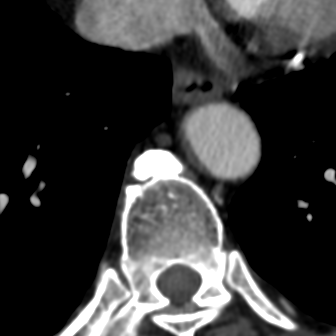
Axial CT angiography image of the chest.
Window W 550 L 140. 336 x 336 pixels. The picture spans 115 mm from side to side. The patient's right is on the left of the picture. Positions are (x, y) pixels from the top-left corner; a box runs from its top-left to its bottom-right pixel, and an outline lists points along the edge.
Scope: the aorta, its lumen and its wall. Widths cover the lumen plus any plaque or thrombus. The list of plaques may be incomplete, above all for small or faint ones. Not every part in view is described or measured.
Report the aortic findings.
Descending aorta: outline (211, 104) (225, 104) (243, 114) (257, 136) (257, 161) (243, 175) (221, 177) (199, 169) (181, 143) (179, 130) (185, 116)
- finding: single lumen, without aneurysm or stenosis
- size: about 24 mm wide, cut at a slant
- non-calcified plaque or thrombus: outline (180, 129) (186, 131) (195, 158) (185, 151) (179, 137), on the right side, about 30 HU